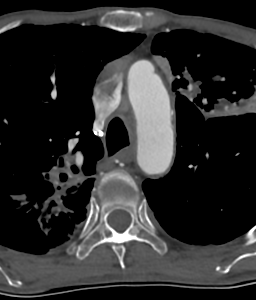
CT angiography of the upper chest, axial slice.
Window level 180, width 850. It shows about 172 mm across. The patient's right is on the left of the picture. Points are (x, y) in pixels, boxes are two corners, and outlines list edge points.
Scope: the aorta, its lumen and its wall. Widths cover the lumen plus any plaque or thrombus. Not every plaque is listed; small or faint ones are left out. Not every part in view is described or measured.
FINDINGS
Aortic arch (128, 60)-(172, 173): no aneurysm, dissection or stenosis, seen along its length, about 25 mm in width.
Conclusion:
No aneurysm, dissection or stenosis here.